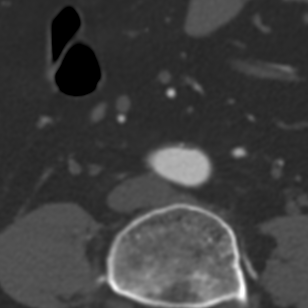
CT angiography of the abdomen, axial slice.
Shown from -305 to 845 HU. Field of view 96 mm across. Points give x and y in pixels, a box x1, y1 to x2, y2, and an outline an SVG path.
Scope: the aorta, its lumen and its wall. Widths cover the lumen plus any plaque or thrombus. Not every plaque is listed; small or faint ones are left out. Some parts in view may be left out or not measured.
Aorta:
Abdominal aorta outline M166 146L198 148L209 159V175L196 186H183L157 175L150 166V156Z: not aneurysmal, dissected or narrowed, about 12 mm wide, cut at a slant.
IMPRESSION
No aneurysm, dissection or stenosis here.